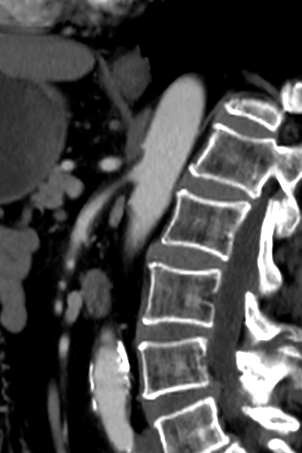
Sagittal CT angiogram reformat of the abdominal aorta.
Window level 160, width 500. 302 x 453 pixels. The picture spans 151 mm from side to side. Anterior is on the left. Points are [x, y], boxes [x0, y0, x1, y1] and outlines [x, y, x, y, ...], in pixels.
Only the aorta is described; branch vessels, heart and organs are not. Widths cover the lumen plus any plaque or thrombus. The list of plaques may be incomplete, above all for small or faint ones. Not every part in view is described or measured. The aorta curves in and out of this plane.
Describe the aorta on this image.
Aorta from the diaphragm to the abdominal part outline [184, 76, 191, 76, 198, 81, 202, 89, 204, 104, 198, 130, 181, 172, 175, 180, 175, 186, 170, 192, 168, 204, 143, 240, 133, 243, 128, 240, 132, 213, 128, 202, 135, 188, 136, 169, 143, 158, 143, 149, 140, 147, 163, 94, 174, 81]: single lumen, without aneurysm or stenosis, greatest width here about 23 mm.
Abdominal aorta [88, 332, 130, 413]: no aneurysm, dissection or stenosis, greatest width here about 20 mm. Lumen: outline [104, 332, 111, 333, 112, 342, 118, 352, 116, 370, 124, 374, 125, 410, 96, 403, 95, 395, 92, 393, 92, 364, 96, 360, 100, 347, 104, 345, 101, 337], about 250 HU. Non-calcified plaque or thrombus: [97, 344]. Wall calcification: [92, 385]; [125, 365].